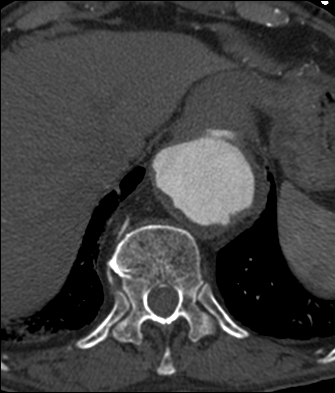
Transverse CT angiography image through the aorta.
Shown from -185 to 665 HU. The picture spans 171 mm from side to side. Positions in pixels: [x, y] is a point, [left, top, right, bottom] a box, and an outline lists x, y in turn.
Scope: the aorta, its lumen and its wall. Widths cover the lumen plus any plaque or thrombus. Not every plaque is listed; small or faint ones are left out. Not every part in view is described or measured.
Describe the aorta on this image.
Aorta [153, 130, 258, 230]: aneurysmal dilatation, measuring 56 by 51 mm. Contrast-filled lumen: outline [216, 130, 229, 132, 214, 139, 236, 148, 247, 163, 253, 179, 252, 197, 248, 205, 231, 211, 226, 223, 219, 220, 202, 224, 187, 216, 174, 204, 173, 198, 157, 186, 153, 163, 163, 149, 202, 138, 212, 139, 215, 136, 211, 132], near 370 HU. Non-calcified plaque or thrombus: outline [156, 187, 169, 195, 173, 204, 191, 221, 189, 222, 169, 209, 161, 201], on the right posterior side; outline [192, 130, 209, 130, 211, 136, 183, 142, 172, 147, 163, 147, 171, 138], on the right anterior side; outline [231, 133, 249, 147, 256, 159, 258, 193, 249, 211, 236, 222, 229, 224, 228, 215, 249, 206, 254, 189, 253, 174, 242, 154, 236, 147, 219, 138], along the left wall.